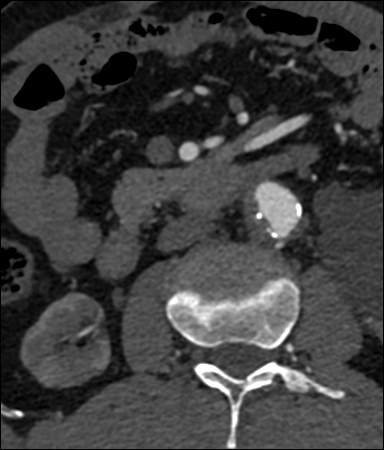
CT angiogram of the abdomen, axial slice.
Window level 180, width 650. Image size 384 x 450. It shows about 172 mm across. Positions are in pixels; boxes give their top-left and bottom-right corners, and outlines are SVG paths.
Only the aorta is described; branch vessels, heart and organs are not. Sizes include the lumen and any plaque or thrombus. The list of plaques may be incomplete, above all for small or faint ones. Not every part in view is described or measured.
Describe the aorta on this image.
Abdominal aorta x1=245 y1=183 x2=300 y2=240: dissection, measuring 25 by 24 mm. True lumen: outline M263 183H275L296 201L294 208L298 219L284 236H278L272 224L260 212V203L255 194Z, on the left anterior side. Non-calcified wall material: outline M251 195H254L258 202V211L253 214L252 223L255 225L267 219L270 227L263 228L269 240L258 237L246 221L245 205Z, along the right posterior wall, about 60 HU. Wall calcification: (x=259, y=215), along the right wall; (x=274, y=235), on the posterior side; (x=298, y=207), on the left side.